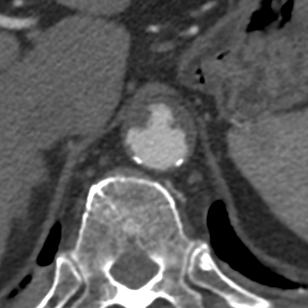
Axial CT angiography image of the aorta.
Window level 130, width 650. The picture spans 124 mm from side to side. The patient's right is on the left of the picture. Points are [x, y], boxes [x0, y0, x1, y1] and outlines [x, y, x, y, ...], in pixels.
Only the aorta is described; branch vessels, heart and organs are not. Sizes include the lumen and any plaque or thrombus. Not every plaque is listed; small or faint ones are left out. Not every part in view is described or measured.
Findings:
Aorta [123, 99, 195, 168]: mild dilatation, measuring 30 by 28 mm. Lumen: outline [160, 104, 172, 116, 167, 121, 168, 126, 182, 131, 185, 144, 183, 160, 165, 168, 141, 163, 131, 144, 126, 141, 131, 129, 143, 131, 152, 123, 152, 106]. Non-calcified wall material: [142, 115], along the anterior wall, near 30 HU. Wall calcification: [138, 160], on the right posterior side.
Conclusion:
Mild dilatation of the aorta. Calcified plaque and non-calcified plaque or thrombus.